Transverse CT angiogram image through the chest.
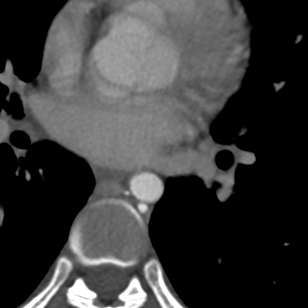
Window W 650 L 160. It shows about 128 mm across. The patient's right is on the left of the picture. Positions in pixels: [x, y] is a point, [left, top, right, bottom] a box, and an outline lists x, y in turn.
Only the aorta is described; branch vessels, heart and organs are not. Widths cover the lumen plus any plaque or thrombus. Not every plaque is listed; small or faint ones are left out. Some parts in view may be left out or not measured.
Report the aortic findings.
[{"segment": "descending thoracic aorta", "location": "outline [142, 174, 150, 174, 160, 182, 160, 192, 153, 199, 141, 199, 132, 192, 131, 182]", "finding": "single lumen, without aneurysm or stenosis", "size": "13 x 11 mm"}]